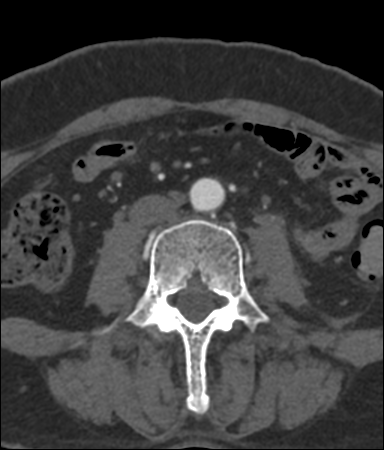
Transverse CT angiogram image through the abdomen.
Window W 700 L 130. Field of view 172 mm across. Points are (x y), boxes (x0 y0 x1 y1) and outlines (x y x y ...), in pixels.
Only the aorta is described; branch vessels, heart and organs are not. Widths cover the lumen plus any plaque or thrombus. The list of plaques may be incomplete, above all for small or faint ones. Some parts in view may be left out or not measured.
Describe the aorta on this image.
Abdominal aorta outline (204 177 215 179 222 189 221 200 207 209 201 209 192 201 194 184): unremarkable, measuring 15 by 14 mm.